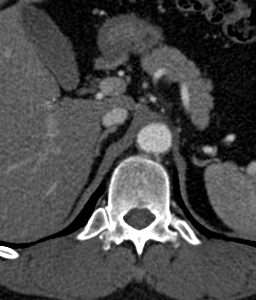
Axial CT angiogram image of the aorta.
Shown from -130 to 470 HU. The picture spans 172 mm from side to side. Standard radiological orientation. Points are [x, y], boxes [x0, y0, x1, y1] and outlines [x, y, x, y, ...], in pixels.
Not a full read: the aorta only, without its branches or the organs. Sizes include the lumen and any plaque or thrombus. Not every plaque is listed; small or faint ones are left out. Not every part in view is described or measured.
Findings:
Aorta [137, 123, 171, 156]: no aneurysm, dissection or stenosis, about 23 mm across.
Summary:
No aneurysm, dissection or stenosis here.